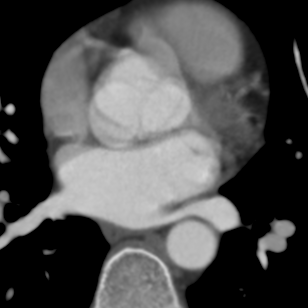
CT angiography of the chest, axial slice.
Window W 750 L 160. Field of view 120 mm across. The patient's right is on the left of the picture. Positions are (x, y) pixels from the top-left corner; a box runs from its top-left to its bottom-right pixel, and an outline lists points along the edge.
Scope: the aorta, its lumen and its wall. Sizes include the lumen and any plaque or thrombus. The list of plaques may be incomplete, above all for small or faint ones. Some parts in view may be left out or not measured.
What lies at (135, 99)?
Patent lumen of the proximal ascending aorta.
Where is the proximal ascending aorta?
Outline (122, 50) (159, 59) (167, 71) (184, 84) (190, 97) (191, 113) (181, 126) (155, 137) (136, 138) (132, 142) (107, 144) (103, 140) (91, 114) (91, 102) (96, 88) (118, 61) (118, 54).
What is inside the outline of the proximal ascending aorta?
Patent lumen: near 340 HU.
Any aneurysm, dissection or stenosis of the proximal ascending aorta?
Borderline in width, below aneurysm size; no dissection or stenosis.
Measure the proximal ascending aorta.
About 37 mm across.
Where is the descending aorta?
Outline (184, 220) (194, 220) (207, 226) (215, 238) (214, 253) (199, 268) (180, 266) (166, 250) (170, 231).
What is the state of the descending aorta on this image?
Normal.
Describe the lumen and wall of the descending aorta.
Patent lumen: near 330 HU.
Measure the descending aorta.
19 x 19 mm.